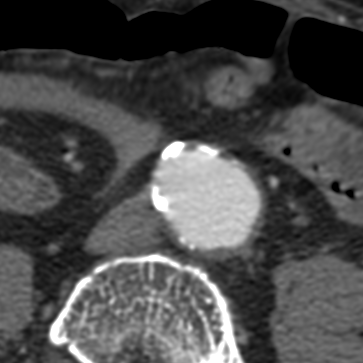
Transverse CT angiography image through the abdomen.
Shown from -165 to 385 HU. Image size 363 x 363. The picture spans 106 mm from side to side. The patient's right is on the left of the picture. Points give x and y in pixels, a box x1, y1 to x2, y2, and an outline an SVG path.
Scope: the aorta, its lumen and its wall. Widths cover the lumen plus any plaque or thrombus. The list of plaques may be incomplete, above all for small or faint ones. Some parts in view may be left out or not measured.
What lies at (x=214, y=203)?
Lumen of the abdominal aorta.
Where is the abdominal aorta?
Outline M170 143L214 147L225 159L235 161L258 191L256 224L237 248L228 252H193L177 241L174 226L149 197L156 162Z.
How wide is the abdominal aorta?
36 x 28 mm.
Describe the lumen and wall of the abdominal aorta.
Lumen: (x=214, y=203). Calcified plaque: (x=160, y=203), along the right wall; (x=170, y=150), on the right anterior side; (x=206, y=149), on the anterior side.
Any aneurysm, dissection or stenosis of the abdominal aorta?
Aneurysm.